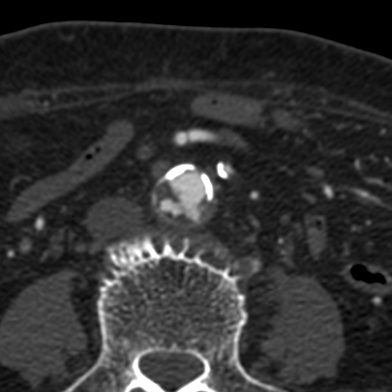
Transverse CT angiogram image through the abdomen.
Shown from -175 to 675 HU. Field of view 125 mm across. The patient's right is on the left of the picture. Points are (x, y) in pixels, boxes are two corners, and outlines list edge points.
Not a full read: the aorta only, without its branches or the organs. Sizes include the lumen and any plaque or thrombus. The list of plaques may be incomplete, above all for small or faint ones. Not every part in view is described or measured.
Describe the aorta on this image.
Abdominal aorta (151, 165)-(219, 231): luminal narrowing, measuring 23 by 21 mm. Patent lumen: outline (185, 173) (195, 173) (204, 188) (197, 221) (183, 212) (173, 215) (159, 210) (164, 198) (178, 201) (170, 184), 40% of the cross-section, near 420 HU. Non-calcified wall material: (164, 191), on the right side; (209, 216), on the left posterior side. Calcified plaque: (175, 171), along the anterior wall.